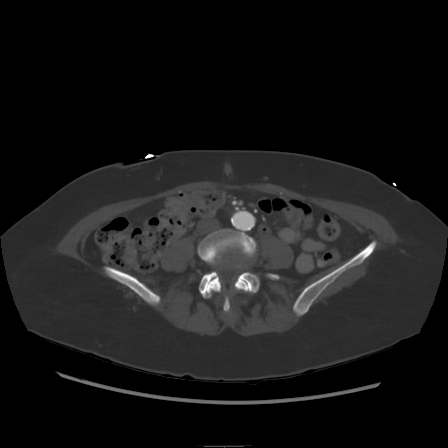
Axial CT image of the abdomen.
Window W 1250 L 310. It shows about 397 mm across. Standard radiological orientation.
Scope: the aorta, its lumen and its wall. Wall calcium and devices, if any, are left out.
In view: abdominal aorta.
IMPRESSION
Arterial phase. Attenuation in the aorta is near 500 HU. No aneurysm or dissection.